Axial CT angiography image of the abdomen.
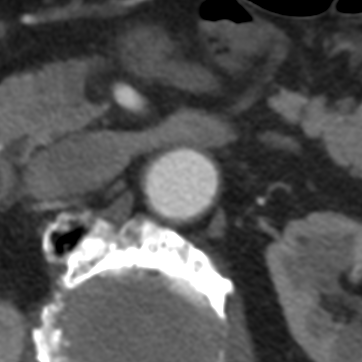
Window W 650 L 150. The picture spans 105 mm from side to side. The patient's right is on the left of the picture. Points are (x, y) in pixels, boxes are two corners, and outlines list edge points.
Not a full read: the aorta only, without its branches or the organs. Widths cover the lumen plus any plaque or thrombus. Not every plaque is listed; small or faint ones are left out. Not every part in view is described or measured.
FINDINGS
Abdominal aorta (142, 148)-(216, 220): single lumen, without aneurysm or stenosis, measuring 22 by 21 mm. Patent lumen: near 290 HU.
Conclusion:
No aneurysm, dissection or stenosis here.